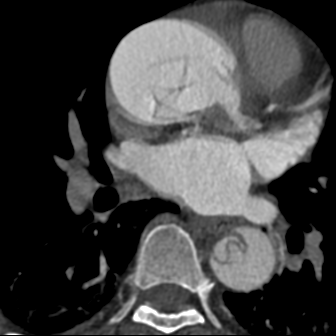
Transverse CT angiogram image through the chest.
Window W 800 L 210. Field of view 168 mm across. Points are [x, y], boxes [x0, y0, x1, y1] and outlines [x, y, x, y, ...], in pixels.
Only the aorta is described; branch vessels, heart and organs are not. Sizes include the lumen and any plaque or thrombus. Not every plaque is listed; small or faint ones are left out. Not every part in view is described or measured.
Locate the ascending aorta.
Outline [161, 18, 198, 22, 212, 29, 230, 46, 235, 55, 236, 70, 239, 74, 240, 106, 236, 115, 229, 115, 220, 106, 214, 105, 200, 115, 196, 126, 182, 127, 175, 122, 166, 125, 142, 125, 130, 121, 116, 110, 110, 82, 112, 56, 120, 42, 130, 32].
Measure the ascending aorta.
Measuring 68 by 55 mm.
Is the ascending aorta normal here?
Dissection.
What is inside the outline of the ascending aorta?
True lumen: outline [187, 59, 213, 60, 226, 72, 239, 75, 240, 106, 236, 115, 229, 115, 216, 103, 206, 107, 203, 113, 196, 109, 188, 114, 198, 115, 197, 123, 190, 119, 160, 125, 154, 119, 151, 115, 154, 100, 148, 99, 151, 88, 175, 64], on the left posterior side, near 350 HU. False lumen: [147, 55], along the right anterior wall, near 380 HU.
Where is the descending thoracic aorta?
Outline [241, 226, 260, 230, 271, 240, 275, 252, 275, 262, 268, 279, 251, 289, 229, 287, 218, 279, 210, 264, 214, 246].
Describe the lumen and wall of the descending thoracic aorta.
True lumen: outline [229, 236, 235, 236, 238, 240, 234, 240, 231, 245, 225, 245, 225, 252, 228, 256, 224, 260, 212, 257, 214, 246, 222, 238], on the right anterior side; outline [241, 226, 253, 227, 259, 232, 244, 239, 235, 230], on the anterior side. False lumen: outline [261, 233, 271, 240, 275, 252, 275, 262, 268, 279, 251, 289, 229, 287, 219, 280, 210, 261, 216, 260, 225, 264, 229, 260, 227, 259, 229, 246, 234, 244, 238, 247, 241, 244, 245, 246, 245, 240], about 300 HU.
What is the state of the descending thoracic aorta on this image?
Dissected, with a true and a false lumen.
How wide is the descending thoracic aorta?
33 x 31 mm.
The ascending aorta is involved: Stanford type A.